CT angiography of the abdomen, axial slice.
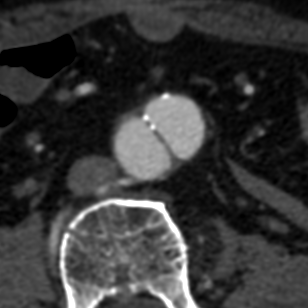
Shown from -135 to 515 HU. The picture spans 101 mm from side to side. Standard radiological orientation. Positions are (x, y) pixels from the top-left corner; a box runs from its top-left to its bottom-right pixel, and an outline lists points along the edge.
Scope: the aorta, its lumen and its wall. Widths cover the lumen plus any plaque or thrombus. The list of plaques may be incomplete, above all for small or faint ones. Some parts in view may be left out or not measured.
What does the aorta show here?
Abdominal aorta: (117, 95)-(203, 177)
- finding: dissected, with a true and a false lumen
- size: 33 x 22 mm
- true lumen: outline (158, 97) (166, 101) (182, 97) (197, 107) (203, 135) (191, 155) (178, 157) (159, 132) (164, 124) (156, 125) (153, 115) (145, 112), along the left anterior wall
- false lumen: outline (132, 119) (142, 119) (169, 157) (169, 164) (154, 177) (129, 173) (117, 157) (117, 134), along the right posterior wall, near 280 HU
- wall calcification: (146, 117), along the right anterior wall; (165, 96), along the anterior wall